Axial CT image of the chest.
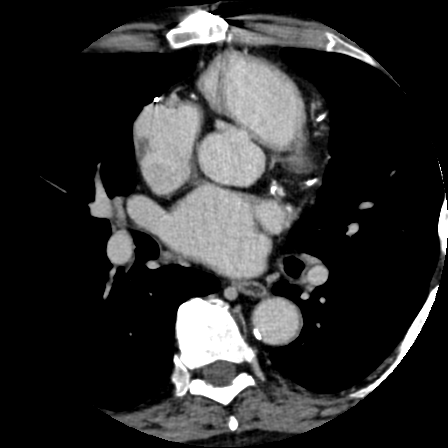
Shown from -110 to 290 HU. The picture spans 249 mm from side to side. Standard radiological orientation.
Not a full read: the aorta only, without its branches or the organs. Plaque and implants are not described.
Aortic parts shown: proximal ascending aorta and descending thoracic aorta.
Contrast-enhanced, venous phase. Attenuation in the aorta is near 180 HU.